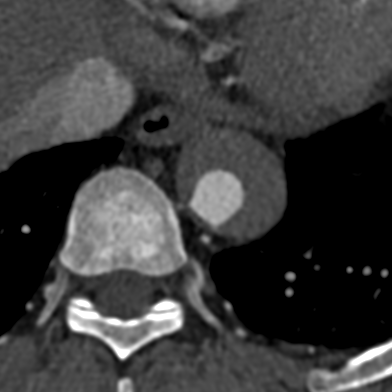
CT angiogram of the chest, axial slice.
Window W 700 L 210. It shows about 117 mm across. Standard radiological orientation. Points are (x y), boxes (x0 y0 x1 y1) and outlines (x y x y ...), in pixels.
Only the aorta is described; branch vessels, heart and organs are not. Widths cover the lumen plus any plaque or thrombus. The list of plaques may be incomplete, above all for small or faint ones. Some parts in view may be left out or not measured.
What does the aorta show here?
Descending thoracic aorta outline (218 127 241 129 257 138 284 172 286 195 280 212 264 229 245 236 232 236 207 224 184 199 178 182 180 159 189 143): dissection, 35 x 29 mm. True lumen: (217 196), on the right posterior side. False lumen: (249 164), nearly circumferential, near 60 HU.